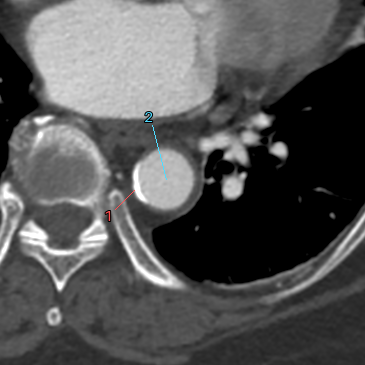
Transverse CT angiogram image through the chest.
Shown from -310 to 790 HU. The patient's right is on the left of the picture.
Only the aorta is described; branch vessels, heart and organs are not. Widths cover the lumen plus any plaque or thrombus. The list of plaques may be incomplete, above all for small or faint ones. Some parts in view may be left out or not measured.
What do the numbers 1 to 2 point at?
1. Calcified plaque in the descending aorta.
2. Patent lumen of the descending aorta.
No aneurysm, dissection or stenosis here. Atherosclerosis, with calcified plaque and non-calcified plaque or thrombus.